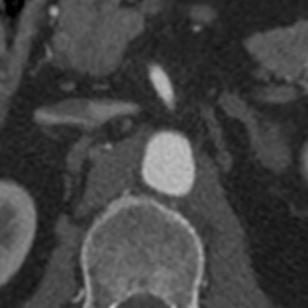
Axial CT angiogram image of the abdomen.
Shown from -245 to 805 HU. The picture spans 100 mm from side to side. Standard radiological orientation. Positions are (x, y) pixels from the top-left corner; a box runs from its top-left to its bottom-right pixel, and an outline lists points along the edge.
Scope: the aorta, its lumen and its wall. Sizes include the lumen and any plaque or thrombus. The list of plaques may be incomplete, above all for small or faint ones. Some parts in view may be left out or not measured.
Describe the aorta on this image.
[{"segment": "abdominal aorta", "location": "(145, 134)-(192, 193)", "finding": "single lumen, without aneurysm or stenosis", "size": "short axis about 16 mm (oblique cut)", "lumen": "near 480 HU"}]